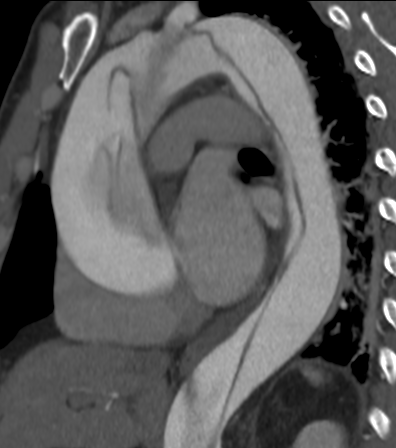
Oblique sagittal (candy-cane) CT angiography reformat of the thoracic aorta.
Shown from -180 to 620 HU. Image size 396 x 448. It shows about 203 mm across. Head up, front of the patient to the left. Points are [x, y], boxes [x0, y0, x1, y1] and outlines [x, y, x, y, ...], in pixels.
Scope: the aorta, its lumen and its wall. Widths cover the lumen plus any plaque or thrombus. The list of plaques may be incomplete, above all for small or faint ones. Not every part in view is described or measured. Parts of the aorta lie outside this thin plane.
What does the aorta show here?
Aorta from the ascending part to the descending thoracic part [52, 17, 340, 447]: dissection, greatest width here about 48 mm. Lumen: [82, 186]; [195, 57]; [312, 269]. Non-calcified wall material: [279, 275].
Stanford type A dissection, since it involves the ascending aorta.